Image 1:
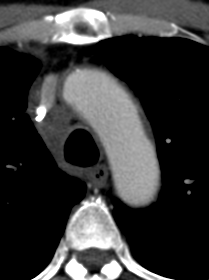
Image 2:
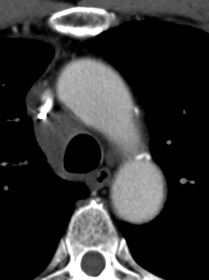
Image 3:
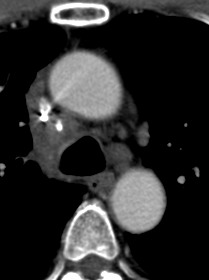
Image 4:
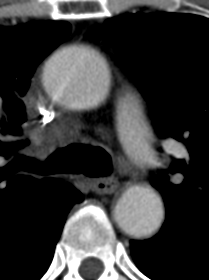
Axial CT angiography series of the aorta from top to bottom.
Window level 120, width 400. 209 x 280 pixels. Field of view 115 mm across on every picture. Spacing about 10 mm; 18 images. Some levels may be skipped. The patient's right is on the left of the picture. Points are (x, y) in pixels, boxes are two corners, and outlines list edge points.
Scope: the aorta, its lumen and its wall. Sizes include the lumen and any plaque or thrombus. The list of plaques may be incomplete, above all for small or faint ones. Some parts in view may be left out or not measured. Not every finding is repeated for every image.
Image 4. Ascending aorta outline (69, 46) (87, 47) (94, 50) (105, 61) (109, 71) (109, 85) (105, 96) (94, 106) (70, 109) (54, 102) (45, 89) (43, 82) (45, 63) (58, 50): borderline in width, below aneurysm size; no dissection or stenosis, diameter about 36 mm. Descending aorta outline (130, 184) (150, 186) (161, 202) (162, 218) (160, 224) (153, 235) (144, 239) (134, 239) (125, 234) (117, 226) (112, 216) (114, 194): not aneurysmal, dissected or narrowed, about 30 mm across. Non-calcified plaque or thrombus: (118, 195), on the right anterior side.
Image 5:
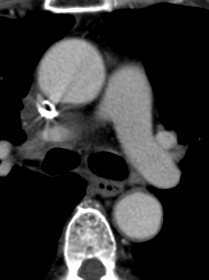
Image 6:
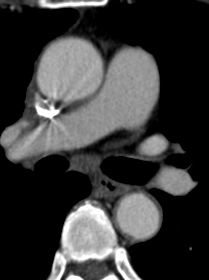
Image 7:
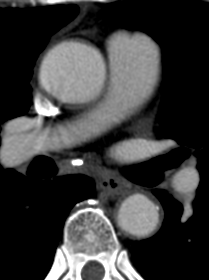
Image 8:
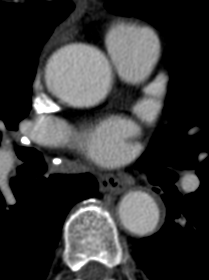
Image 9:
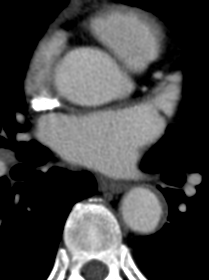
Image 5. Ascending aorta outline (66, 40) (83, 40) (100, 56) (104, 68) (104, 78) (99, 90) (89, 100) (52, 102) (40, 88) (41, 61) (56, 44): slightly wide (borderline), with no dissection or stenosis, 37 x 35 mm. Descending aorta outline (131, 189) (147, 190) (161, 203) (162, 222) (160, 229) (150, 239) (128, 239) (119, 233) (113, 225) (113, 202) (123, 192): not aneurysmal, dissected or narrowed, measuring 30 by 28 mm. Patent lumen: (138, 215). Non-calcified plaque or thrombus: (125, 194), along the right anterior wall; (146, 192), on the left anterior side.
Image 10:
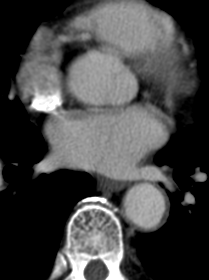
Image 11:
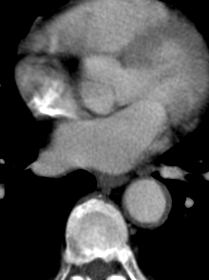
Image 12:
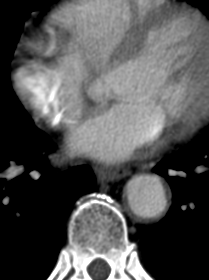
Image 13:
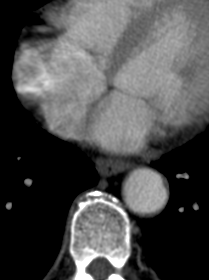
Image 12. Descending aorta outline (138, 174) (158, 175) (169, 187) (171, 207) (167, 215) (159, 221) (140, 221) (124, 206) (124, 185) (130, 178): not aneurysmal, dissected or narrowed, about 28 mm across. Patent lumen: (146, 196). Non-calcified plaque or thrombus: (125, 200), on the right side; (168, 196), on the left side.
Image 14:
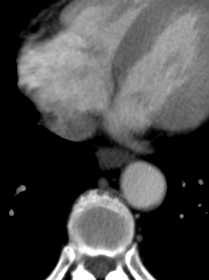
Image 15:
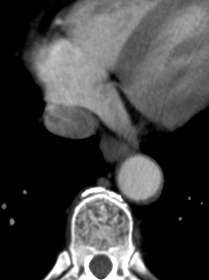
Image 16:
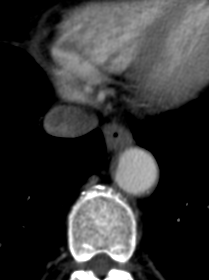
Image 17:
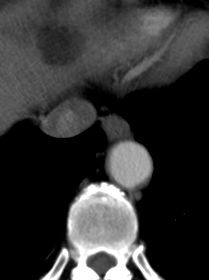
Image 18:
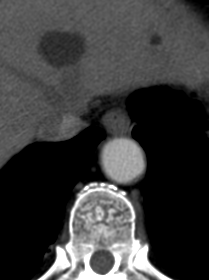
Image 15. Descending aorta outline (135, 156) (147, 158) (160, 172) (160, 183) (157, 189) (145, 199) (133, 199) (128, 196) (118, 182) (122, 165) (128, 158): no aneurysm, dissection or stenosis, 24 x 23 mm.
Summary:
Mild dilatation of the descending aorta, seen on image 3. Borderline calibre of the ascending aorta, seen from images 4 to 8. No dissection or stenosis on these images. Atherosclerosis, with non-calcified plaque or thrombus.